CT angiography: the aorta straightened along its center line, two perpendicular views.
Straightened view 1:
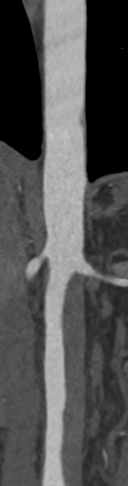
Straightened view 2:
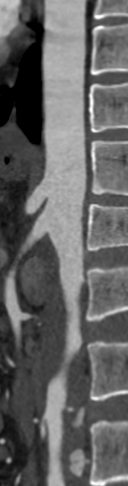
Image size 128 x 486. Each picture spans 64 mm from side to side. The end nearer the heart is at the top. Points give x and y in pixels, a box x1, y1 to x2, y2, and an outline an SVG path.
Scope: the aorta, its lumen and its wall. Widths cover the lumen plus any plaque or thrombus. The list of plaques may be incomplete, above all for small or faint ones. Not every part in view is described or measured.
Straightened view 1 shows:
Aorta from the descending thoracic part to the diaphragm x1=43 y1=0 x2=86 y2=237: single lumen, without aneurysm or stenosis, up to about 21 mm wide on this picture.
Abdominal aorta x1=41 y1=234 x2=87 y2=485: dissected segment, up to about 20 mm wide on this picture. True lumen: (x=65, y=256). Non-calcified plaque or thrombus: outline M75 273L81 274L83 280V326L86 328L82 361L85 416L79 462L83 485H65L61 451L67 391L62 319L65 291Z, about 60 HU.
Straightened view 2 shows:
Aorta from the descending thoracic part to the diaphragm x1=39 y1=0 x2=86 y2=236: not aneurysmal, dissected or narrowed, greatest width here about 22 mm.
Abdominal aorta x1=40 y1=234 x2=86 y2=485: dissection, up to about 20 mm wide on this picture. True lumen: (x=71, y=260). Non-calcified plaque or thrombus: (x=55, y=331); (x=72, y=448).
IMPRESSION
Dissection of the abdominal aorta.